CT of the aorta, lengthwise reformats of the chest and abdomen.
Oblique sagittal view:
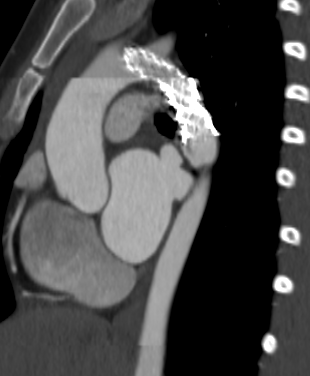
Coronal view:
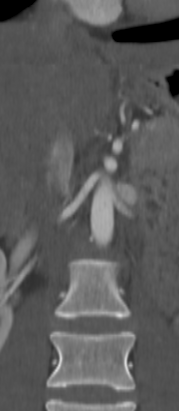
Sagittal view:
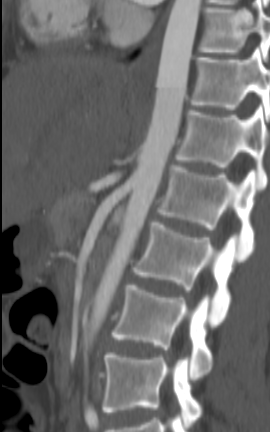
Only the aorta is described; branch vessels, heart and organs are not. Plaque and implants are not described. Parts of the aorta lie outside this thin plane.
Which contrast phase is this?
Contrast-enhanced, arterial phase. The aortic blood measures about 500 HU.